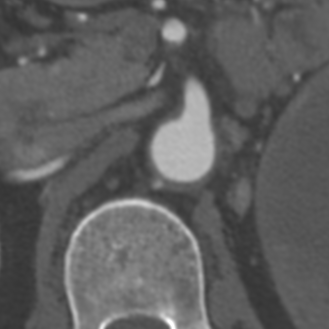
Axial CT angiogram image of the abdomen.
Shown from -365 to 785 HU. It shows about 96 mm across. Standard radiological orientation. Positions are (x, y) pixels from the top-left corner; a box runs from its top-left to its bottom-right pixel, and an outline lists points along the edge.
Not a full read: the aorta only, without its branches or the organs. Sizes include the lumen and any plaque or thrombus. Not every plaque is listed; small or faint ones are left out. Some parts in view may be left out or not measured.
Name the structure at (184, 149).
Contrast-filled lumen of the abdominal aorta.
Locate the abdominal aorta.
(151, 113)-(215, 181).
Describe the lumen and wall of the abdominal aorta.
Contrast-filled lumen: near 450 HU.
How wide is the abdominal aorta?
About 20 mm across.
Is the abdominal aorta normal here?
No aneurysm, dissection or stenosis.